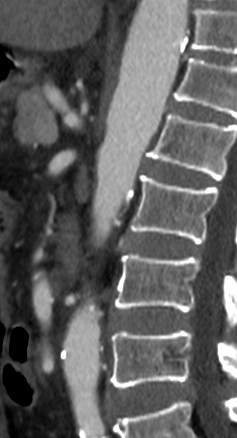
Sagittal CT angiography reformat of the abdominal aorta.
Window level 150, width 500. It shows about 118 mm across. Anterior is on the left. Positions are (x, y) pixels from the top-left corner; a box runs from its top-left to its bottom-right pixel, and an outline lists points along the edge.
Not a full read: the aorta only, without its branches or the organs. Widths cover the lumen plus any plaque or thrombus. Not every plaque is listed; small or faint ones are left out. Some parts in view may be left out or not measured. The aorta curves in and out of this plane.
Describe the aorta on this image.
Aorta from the descending thoracic part to the abdominal part outline (141, 0) (189, 0) (189, 42) (186, 52) (179, 55) (154, 147) (141, 156) (131, 202) (114, 233) (115, 240) (103, 249) (102, 257) (95, 257) (88, 236) (97, 154) (119, 82) (115, 76) (120, 72) (134, 8): no aneurysm, dissection or stenosis, greatest width here about 28 mm. Non-calcified wall material: outline (92, 218) (95, 219) (95, 237) (98, 241) (103, 241) (107, 237) (112, 225) (118, 227) (118, 231) (114, 233) (115, 240) (103, 249) (102, 257) (92, 255) (88, 242) (91, 232) (89, 224); (151, 144). Calcified plaque: (131, 193); (182, 47).
Abdominal aorta outline (91, 286) (96, 286) (92, 292) (96, 293) (100, 303) (100, 327) (108, 345) (104, 347) (102, 377) (94, 388) (96, 405) (73, 405) (71, 389) (61, 377) (60, 353) (64, 342) (61, 331) (68, 327) (73, 309) (81, 305) (83, 297) (80, 294) (89, 291): single lumen, without aneurysm or stenosis, greatest width here about 22 mm. Lumen: (83, 355), about 230 HU. Non-calcified wall material: (90, 295); (101, 338). Calcified plaque: (64, 354).
Left iliac artery outline (73, 406) (96, 406) (99, 411) (103, 411) (102, 420) (107, 426) (106, 434) (99, 437) (80, 437) (71, 413) (75, 409): not aneurysmal, dissected or narrowed. Lumen: outline (75, 406) (96, 406) (104, 426) (98, 437) (88, 437) (77, 424). Calcified plaque: (82, 435).